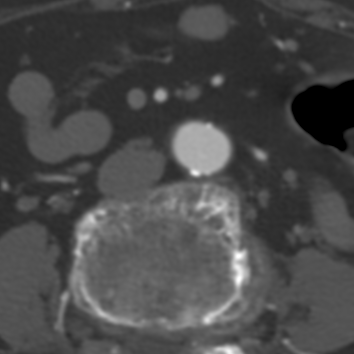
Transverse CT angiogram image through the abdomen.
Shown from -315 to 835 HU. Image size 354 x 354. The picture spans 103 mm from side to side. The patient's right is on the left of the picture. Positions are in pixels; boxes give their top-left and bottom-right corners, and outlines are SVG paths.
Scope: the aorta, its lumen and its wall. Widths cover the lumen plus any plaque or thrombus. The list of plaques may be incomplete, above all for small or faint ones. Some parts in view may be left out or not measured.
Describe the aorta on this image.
Abdominal aorta x1=172 y1=120 x2=231 y2=179: single lumen, without aneurysm or stenosis, measuring 18 by 18 mm. Wall calcification: (x=195, y=172), on the posterior side.